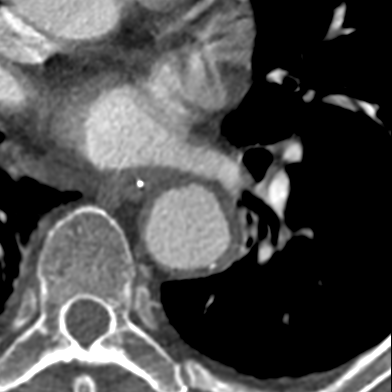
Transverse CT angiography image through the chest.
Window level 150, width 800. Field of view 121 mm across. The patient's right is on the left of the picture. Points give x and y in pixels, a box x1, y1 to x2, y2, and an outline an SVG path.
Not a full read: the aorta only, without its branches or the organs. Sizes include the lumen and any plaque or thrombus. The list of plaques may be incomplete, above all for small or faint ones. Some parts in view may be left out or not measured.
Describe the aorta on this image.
Descending aorta x1=147 y1=186 x2=239 y2=272: not aneurysmal, dissected or narrowed, measuring 29 by 27 mm. Non-calcified wall material: (x=233, y=226), along the left wall, near 30 HU.